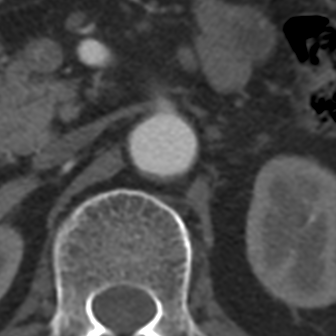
Axial CT angiography image of the aorta.
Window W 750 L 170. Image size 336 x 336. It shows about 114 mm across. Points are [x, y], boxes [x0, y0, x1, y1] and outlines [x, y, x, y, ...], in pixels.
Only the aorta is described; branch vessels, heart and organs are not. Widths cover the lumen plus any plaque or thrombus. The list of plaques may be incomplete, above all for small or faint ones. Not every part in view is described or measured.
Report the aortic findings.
Aorta [131, 114, 193, 173]: not aneurysmal, dissected or narrowed, measuring 22 by 20 mm.